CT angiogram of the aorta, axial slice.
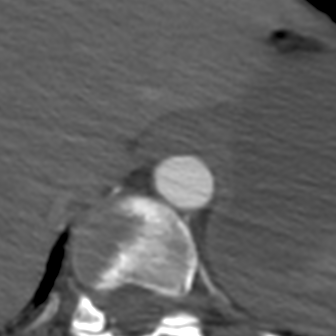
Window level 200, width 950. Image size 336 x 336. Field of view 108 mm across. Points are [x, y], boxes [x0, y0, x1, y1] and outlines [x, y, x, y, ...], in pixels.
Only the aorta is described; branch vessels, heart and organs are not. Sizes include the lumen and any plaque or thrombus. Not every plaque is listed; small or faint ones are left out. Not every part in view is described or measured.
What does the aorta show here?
Aorta [156, 157, 213, 208]: unremarkable, measuring 19 by 16 mm. Contrast-filled lumen: near 410 HU.